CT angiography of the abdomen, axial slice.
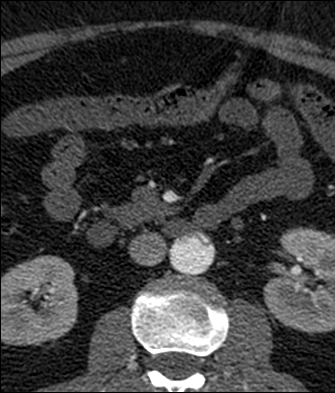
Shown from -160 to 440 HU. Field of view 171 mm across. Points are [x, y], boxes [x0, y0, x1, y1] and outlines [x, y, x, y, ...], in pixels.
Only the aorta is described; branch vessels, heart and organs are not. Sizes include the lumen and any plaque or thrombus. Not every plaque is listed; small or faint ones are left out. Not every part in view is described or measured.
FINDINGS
Abdominal aorta [170, 234, 214, 274]: dissection, with two lumens, about 22 mm across. True lumen: [202, 239], on the left anterior side. False lumen: [186, 258], near 290 HU.
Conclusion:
Dissection of the abdominal aorta.